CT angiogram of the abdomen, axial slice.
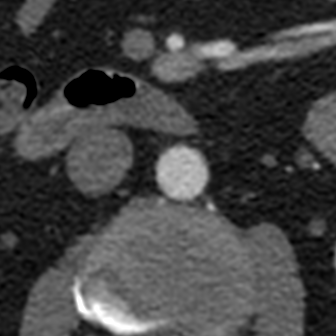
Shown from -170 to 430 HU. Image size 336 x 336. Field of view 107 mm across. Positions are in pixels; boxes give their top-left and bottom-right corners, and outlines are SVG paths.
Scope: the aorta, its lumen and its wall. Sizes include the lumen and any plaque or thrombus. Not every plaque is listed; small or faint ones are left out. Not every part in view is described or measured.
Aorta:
Abdominal aorta x1=157 y1=149 x2=205 y2=196: unremarkable, measuring 16 by 15 mm.
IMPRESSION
Normal aorta here.